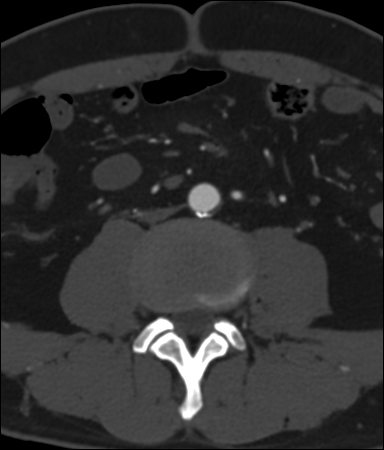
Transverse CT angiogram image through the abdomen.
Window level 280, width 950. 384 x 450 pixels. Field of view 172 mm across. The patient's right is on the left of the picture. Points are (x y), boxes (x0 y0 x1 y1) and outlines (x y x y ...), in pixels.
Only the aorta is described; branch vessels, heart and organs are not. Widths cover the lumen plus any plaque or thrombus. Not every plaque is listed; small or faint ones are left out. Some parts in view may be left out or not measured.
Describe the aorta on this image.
Abdominal aorta (188 183 221 216): not aneurysmal, dissected or narrowed, diameter about 16 mm. Contrast-filled lumen: outline (198 185 211 185 218 192 218 203 207 212 197 212 189 204 189 194). Wall calcification: (199 214), along the posterior wall.